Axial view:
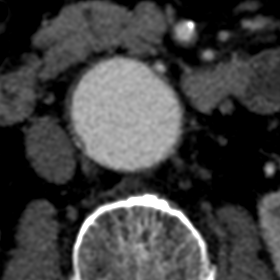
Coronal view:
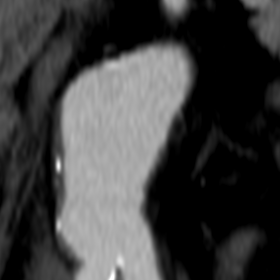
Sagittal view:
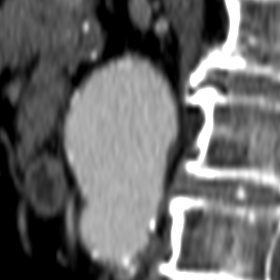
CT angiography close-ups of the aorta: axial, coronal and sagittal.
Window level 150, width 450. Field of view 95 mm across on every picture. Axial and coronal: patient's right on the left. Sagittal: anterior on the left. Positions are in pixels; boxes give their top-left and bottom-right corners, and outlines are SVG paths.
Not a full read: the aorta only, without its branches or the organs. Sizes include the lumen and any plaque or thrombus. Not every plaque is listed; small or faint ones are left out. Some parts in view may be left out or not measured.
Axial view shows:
Abdominal aorta outline M108 59H134L145 65L178 101L180 131L176 141L162 159L148 167L116 169L96 161L86 153V145L74 129V91L90 69Z: aneurysmal, 39 x 36 mm. Patent lumen: about 220 HU.
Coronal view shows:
Abdominal aorta outline M145 48L180 49L188 71L182 102L142 185L140 213L150 234L155 272H79L83 262L56 228V214L62 212L66 198V175L56 169V156L65 153L64 96L78 78L106 60Z: aneurysmal, up to about 35 mm wide on this picture.
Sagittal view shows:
Abdominal aorta outline M125 58L149 63L154 73L159 74L175 107L177 129V135L165 153L156 222L143 250L136 255V271L131 273L120 272L110 261L92 257L82 238L80 219L86 200L68 160L64 134L76 89H84L97 70Z: aneurysm, greatest width here about 36 mm. Calcified plaque: (x=126, y=261); (x=152, y=224).
IMPRESSION
Aneurysm of the abdominal aorta. Calcified plaque.